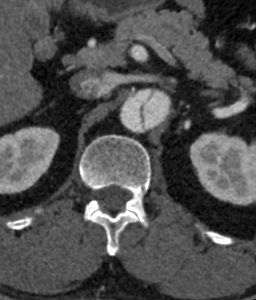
CT angiogram of the aorta, axial slice.
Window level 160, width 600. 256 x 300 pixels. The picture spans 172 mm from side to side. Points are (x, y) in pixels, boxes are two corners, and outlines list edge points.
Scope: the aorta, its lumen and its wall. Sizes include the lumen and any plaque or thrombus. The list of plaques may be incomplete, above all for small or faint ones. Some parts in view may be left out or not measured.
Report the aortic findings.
Aorta: (122, 91)-(168, 130)
- finding: dissection, with two lumens
- size: short axis about 25 mm (oblique cut)
- true lumen: outline (155, 92) (160, 92) (167, 98) (167, 112) (157, 124) (145, 128) (145, 117) (143, 112) (145, 102) (148, 101), on the left side, near 270 HU
- false lumen: (131, 115), on the right side, about 280 HU